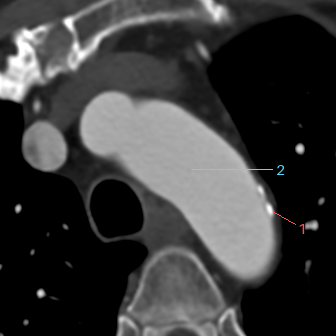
CT angiography of the upper chest, axial slice.
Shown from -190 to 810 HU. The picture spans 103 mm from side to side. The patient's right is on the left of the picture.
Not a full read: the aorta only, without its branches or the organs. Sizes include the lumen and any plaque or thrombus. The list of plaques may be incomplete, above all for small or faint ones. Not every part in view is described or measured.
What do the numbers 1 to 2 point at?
1. Calcified plaque in the aortic arch.
2. Lumen of the aortic arch.
No aneurysm, dissection or stenosis here. Atherosclerosis, with aortic wall calcification.